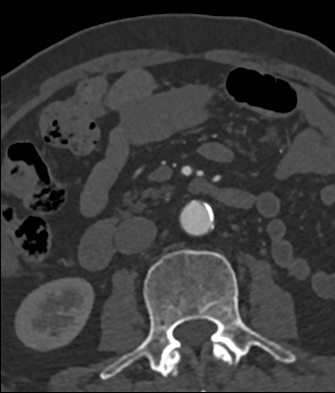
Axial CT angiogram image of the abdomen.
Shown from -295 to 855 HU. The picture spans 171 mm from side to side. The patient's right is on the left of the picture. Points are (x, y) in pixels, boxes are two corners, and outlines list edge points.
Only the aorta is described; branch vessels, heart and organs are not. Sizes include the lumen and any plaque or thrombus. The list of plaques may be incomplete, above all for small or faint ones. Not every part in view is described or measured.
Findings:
Abdominal aorta outline (190, 202) (207, 204) (211, 208) (214, 215) (214, 227) (210, 231) (194, 233) (189, 232) (183, 226) (182, 212): not aneurysmal, dissected or narrowed, measuring 18 by 16 mm. Patent lumen: outline (195, 202) (202, 205) (209, 218) (209, 227) (200, 233) (189, 232) (182, 223) (183, 210) (188, 204). Wall calcification: (209, 209), along the left wall.
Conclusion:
No aneurysm, dissection or stenosis here. Atherosclerosis, with calcified plaque.